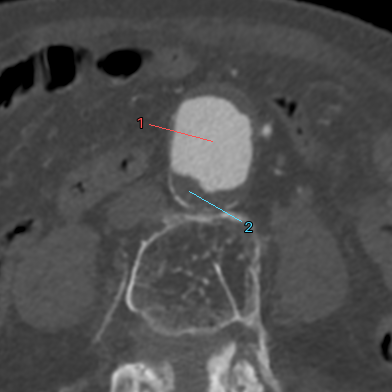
CT angiography of the abdomen, axial slice.
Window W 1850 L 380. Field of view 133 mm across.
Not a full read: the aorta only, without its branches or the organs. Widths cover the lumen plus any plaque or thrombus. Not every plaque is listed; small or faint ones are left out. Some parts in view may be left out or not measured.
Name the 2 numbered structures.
1. Contrast-filled lumen of the abdominal aorta.
2. Non-calcified plaque or thrombus in the abdominal aorta.
Aneurysm of the abdominal aorta. Non-calcified plaque or thrombus.